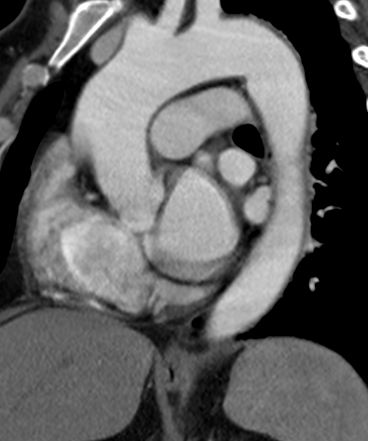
Oblique sagittal (candy-cane) CT angiography reformat of the thoracic aorta.
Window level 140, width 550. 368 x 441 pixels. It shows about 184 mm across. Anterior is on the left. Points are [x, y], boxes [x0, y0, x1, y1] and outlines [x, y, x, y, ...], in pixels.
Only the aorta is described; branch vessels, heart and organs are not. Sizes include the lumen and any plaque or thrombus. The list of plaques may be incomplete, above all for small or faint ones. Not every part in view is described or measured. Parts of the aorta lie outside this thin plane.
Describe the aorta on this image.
Aorta from the ascending part to the descending thoracic part: outline [209, 15, 253, 20, 287, 45, 307, 103, 297, 151, 299, 249, 266, 309, 219, 337, 210, 333, 215, 305, 273, 221, 282, 176, 271, 128, 247, 78, 204, 79, 160, 104, 145, 128, 149, 172, 97, 172, 86, 140, 72, 134, 83, 91, 126, 35, 175, 23, 173, 33, 180, 35]
- finding: wider than usual in the arch
- size: up to about 36 mm wide on this picture